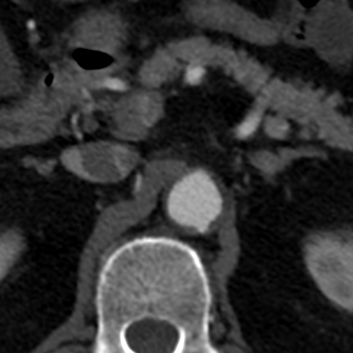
CT angiography of the aorta, axial slice.
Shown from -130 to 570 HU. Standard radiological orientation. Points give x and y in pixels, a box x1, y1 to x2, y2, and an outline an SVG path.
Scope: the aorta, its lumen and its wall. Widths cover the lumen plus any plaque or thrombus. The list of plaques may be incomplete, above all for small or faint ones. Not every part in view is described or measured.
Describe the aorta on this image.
Aorta x1=169 y1=173 x2=219 y2=227: no aneurysm, dissection or stenosis.